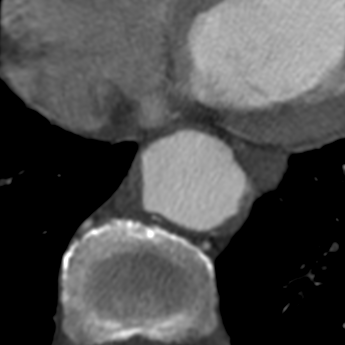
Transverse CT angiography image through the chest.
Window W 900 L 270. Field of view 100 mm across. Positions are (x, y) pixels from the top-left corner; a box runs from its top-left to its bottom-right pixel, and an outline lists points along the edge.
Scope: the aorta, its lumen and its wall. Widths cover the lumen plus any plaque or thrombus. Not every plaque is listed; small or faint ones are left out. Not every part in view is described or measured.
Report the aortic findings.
Descending aorta: outline (178, 131) (197, 131) (231, 142) (248, 159) (250, 184) (243, 212) (222, 231) (208, 233) (187, 228) (167, 217) (153, 217) (143, 207) (138, 154)
- finding: mildly dilated
- size: 34 x 28 mm
- lumen: near 410 HU
- non-calcified plaque or thrombus: outline (235, 146) (248, 159) (248, 177) (233, 159), on the left anterior side, about 20 HU